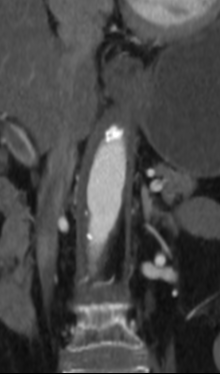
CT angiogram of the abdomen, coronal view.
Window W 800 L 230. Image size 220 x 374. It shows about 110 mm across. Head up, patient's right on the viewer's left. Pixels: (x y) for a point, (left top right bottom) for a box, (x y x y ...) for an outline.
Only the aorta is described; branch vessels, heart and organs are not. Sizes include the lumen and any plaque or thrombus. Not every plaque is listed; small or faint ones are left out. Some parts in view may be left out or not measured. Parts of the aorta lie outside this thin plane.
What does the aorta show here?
Aorta from the diaphragm to the abdominal part: outline (103 114 132 114 140 122 134 130 142 138 134 142 138 148 124 150 126 160 135 163 125 167 131 173 124 175 130 180 120 193 119 218 107 239 97 278 84 278 80 187 85 183 87 159 97 153 87 139)
- finding: not aneurysmal, dissected or narrowed
- size: cut off-center by this plane
- patent lumen: outline (118 139 123 141 126 160 120 206 107 238 97 254 93 255 89 245 93 234 90 234 88 230 91 217 87 201 89 175 100 144 109 144), about 390 HU
- non-calcified plaque or thrombus: outline (85 183 87 184 85 191 87 208 82 211 79 204 83 192 81 187); (90 163); outline (104 114 133 115 140 123 134 130 140 136 134 142 136 148 126 148 124 129 110 123 99 134 96 151 92 151 88 139)
- wall calcification: (89 236); (115 134)